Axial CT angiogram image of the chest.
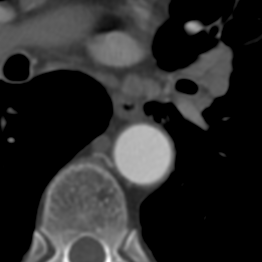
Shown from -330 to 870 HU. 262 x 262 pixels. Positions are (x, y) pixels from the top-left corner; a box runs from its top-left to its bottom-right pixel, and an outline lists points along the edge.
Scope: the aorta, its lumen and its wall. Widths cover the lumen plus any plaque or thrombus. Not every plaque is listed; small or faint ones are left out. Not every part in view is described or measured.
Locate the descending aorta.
(115, 126)-(169, 182).
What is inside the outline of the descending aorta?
Patent lumen: near 520 HU.
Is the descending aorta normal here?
Single lumen, without aneurysm or stenosis.